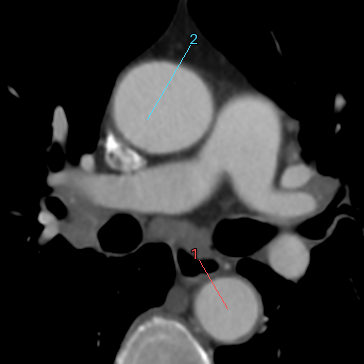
CT angiography of the chest, axial slice.
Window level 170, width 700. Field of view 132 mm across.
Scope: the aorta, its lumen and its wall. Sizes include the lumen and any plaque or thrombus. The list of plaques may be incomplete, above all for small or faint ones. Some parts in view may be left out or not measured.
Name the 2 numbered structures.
1. Patent lumen of the descending thoracic aorta.
2. Patent lumen of the ascending aorta.
No aneurysm, dissection or stenosis here.